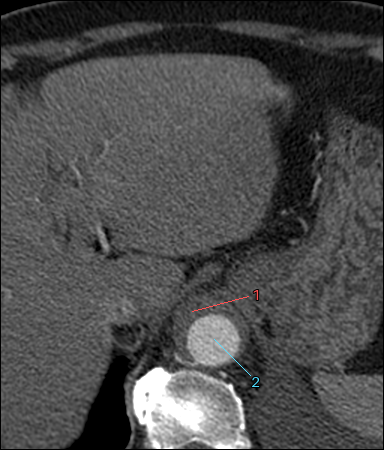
Transverse CT angiogram image through the aorta.
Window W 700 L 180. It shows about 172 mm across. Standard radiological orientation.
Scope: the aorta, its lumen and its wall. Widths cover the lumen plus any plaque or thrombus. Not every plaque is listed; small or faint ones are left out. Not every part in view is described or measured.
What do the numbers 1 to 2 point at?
1. False lumen of the aorta.
2. True lumen of the aorta.
Dissection of the aorta.